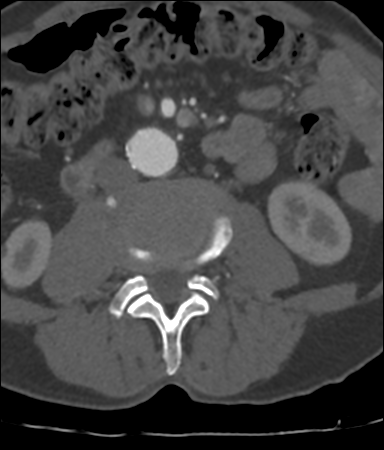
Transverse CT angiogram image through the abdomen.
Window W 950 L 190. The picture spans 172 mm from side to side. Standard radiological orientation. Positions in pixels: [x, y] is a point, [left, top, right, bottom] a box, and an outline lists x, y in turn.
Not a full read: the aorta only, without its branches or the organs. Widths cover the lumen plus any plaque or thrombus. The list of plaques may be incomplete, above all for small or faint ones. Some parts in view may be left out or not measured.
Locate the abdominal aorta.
Outline [147, 128, 158, 129, 166, 134, 176, 147, 174, 166, 164, 174, 144, 174, 129, 167, 125, 144, 138, 131].
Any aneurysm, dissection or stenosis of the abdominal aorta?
Single lumen, without aneurysm or stenosis.
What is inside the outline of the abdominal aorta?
Lumen: about 360 HU. Calcified plaque: [134, 166], on the right posterior side.
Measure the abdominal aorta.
About 22 mm across.